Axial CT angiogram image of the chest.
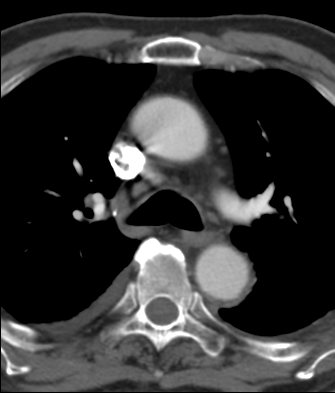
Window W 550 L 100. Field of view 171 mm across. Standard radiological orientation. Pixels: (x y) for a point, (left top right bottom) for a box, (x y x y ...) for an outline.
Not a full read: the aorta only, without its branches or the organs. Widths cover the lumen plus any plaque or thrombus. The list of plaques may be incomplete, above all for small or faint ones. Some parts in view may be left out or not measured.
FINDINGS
Ascending aorta (136 98 205 159): not aneurysmal, dissected or narrowed, about 29 mm wide, cut at a slant.
Descending thoracic aorta (197 246 247 298): no aneurysm, dissection or stenosis, diameter about 26 mm. Lumen: about 210 HU.
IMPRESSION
No aneurysm, dissection or stenosis here.